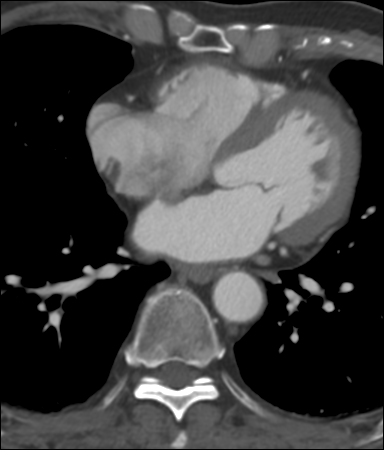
Axial CT angiogram image of the chest.
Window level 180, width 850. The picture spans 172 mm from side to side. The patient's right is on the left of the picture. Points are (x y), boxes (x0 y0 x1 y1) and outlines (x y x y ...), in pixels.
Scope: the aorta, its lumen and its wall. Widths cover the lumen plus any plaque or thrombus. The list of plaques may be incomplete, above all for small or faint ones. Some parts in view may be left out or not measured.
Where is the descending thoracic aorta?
(216 273 260 318).
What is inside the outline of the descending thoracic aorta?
Lumen: near 320 HU.
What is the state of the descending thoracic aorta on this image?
No aneurysm, dissection or stenosis.
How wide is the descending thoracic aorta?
Diameter about 20 mm.